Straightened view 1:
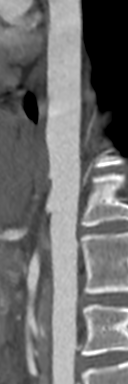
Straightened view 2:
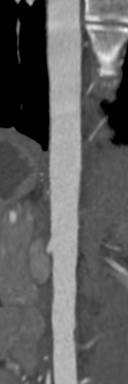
Straightened (curved planar) CT angiogram reformats of the aorta in two planes at right angles.
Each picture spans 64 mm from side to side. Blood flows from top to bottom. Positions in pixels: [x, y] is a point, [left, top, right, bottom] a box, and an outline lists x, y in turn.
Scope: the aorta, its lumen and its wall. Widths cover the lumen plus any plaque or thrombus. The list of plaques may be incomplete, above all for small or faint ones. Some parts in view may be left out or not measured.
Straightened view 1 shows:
Aorta from the descending thoracic part to the abdominal part [46, 0, 81, 383]: normal, up to about 16 mm wide on this picture.
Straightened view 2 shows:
Aorta from the descending thoracic part to the abdominal part [47, 0, 82, 383]: unremarkable, greatest width here about 16 mm.
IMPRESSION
Normal aorta here.